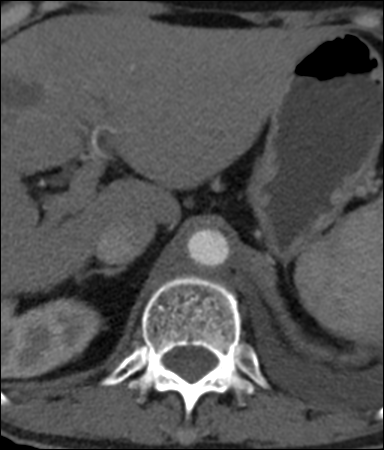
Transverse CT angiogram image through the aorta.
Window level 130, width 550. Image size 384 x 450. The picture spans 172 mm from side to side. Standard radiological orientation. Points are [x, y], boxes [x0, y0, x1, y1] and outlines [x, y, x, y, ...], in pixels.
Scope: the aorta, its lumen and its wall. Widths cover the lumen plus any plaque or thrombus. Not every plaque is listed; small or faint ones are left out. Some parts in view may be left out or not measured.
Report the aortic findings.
[{"segment": "aorta", "location": "[189, 230, 227, 263]", "finding": "not aneurysmal, dissected or narrowed", "size": "18 x 15 mm", "contrast-filled lumen": "near 230 HU"}]